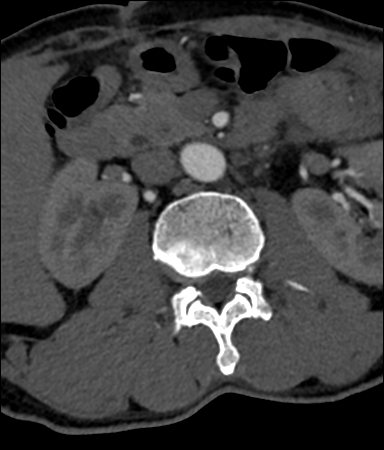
Transverse CT angiography image through the abdomen.
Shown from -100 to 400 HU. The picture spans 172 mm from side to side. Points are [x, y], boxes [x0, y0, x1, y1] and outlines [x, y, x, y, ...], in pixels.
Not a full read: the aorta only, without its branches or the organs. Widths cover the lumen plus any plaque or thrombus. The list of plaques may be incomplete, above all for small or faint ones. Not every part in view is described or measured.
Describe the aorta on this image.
Abdominal aorta [183, 146, 222, 179]: single lumen, without aneurysm or stenosis, about 15 mm wide, cut at a slant.